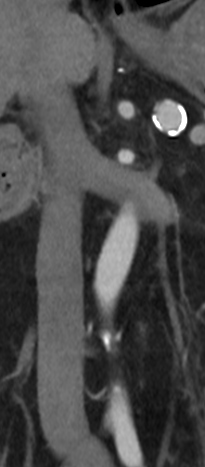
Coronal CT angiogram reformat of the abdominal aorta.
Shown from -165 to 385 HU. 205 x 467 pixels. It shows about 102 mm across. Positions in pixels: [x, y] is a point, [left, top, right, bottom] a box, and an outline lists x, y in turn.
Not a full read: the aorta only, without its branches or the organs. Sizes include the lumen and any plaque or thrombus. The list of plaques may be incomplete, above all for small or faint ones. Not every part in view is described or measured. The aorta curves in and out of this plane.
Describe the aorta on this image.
Abdominal aorta outline [126, 213, 131, 214, 135, 224, 132, 253, 112, 302, 110, 305, 103, 305, 97, 287, 98, 264, 114, 226, 119, 217]: not aneurysmal, dissected or narrowed, greatest width here about 14 mm.